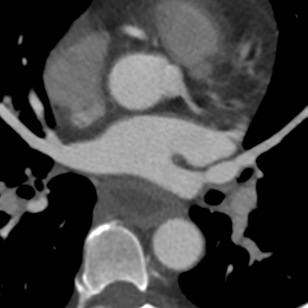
Axial CT angiography image of the chest.
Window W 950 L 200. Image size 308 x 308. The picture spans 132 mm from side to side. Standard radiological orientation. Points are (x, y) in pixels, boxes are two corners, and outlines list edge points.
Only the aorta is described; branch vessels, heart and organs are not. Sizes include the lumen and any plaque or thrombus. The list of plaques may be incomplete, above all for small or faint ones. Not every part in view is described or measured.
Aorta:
Proximal ascending aorta (110, 54)-(182, 108): normal, short axis about 23 mm (oblique cut). Patent lumen: near 360 HU.
Descending thoracic aorta (154, 220)-(201, 269): unremarkable, measuring 21 by 20 mm. Patent lumen: near 350 HU.
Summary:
Normal aorta here.